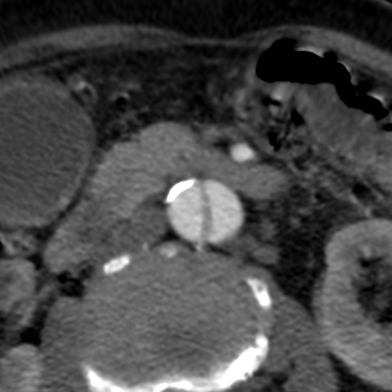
CT angiogram of the abdomen, axial slice.
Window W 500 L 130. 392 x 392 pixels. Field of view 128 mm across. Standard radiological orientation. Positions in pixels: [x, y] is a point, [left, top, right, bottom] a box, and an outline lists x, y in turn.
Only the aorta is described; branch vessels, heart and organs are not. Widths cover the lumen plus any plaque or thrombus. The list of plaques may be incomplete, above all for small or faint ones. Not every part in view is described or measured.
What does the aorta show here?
Abdominal aorta [168, 179, 240, 239]: dissected, with a true and a false lumen, measuring 25 by 19 mm. True lumen: [185, 213], along the right wall, near 250 HU. False lumen: [225, 212], on the left side, near 250 HU. Wall calcification: [178, 188], on the right anterior side.